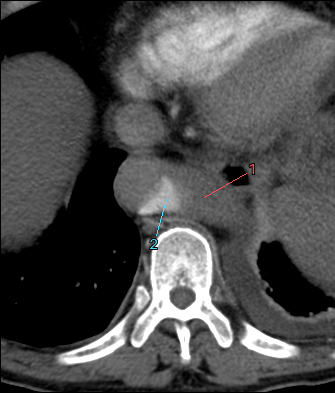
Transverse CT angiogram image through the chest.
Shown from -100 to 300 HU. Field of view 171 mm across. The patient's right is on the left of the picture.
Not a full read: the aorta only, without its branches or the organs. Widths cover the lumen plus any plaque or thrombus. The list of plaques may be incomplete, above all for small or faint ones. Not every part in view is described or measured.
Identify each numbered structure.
1. False lumen of the descending thoracic aorta.
2. True lumen of the descending thoracic aorta.
Dissection of the descending thoracic aorta.